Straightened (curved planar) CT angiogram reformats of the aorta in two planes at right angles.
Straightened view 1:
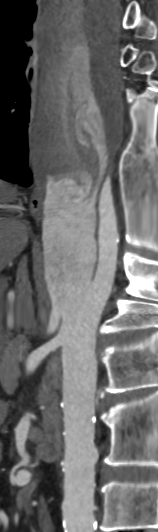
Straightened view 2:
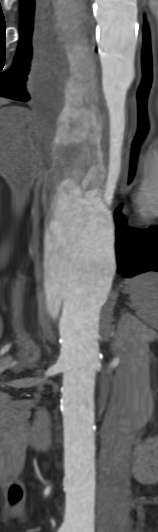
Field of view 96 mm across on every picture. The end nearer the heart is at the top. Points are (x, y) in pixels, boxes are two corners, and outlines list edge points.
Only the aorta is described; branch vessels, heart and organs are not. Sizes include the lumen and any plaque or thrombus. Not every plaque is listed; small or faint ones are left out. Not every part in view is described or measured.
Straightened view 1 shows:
Aorta from the descending thoracic part to the diaphragm (28, 0)-(125, 312): dissected and aneurysmal, greatest width here about 53 mm. True lumen: outline (107, 180) (110, 182) (110, 193) (118, 234) (114, 237) (114, 243) (117, 244) (117, 253) (113, 283) (111, 285) (91, 283) (96, 274) (100, 250) (98, 244) (99, 199). False lumen: (64, 87); (69, 251). Non-calcified wall material: (76, 23). Wall calcification: (117, 240).
Abdominal aorta (50, 308)-(103, 531): single lumen, without aneurysm or stenosis, cut off-center by this plane. Wall calcification: (62, 404); (64, 433); (64, 524); (93, 419); (95, 524).
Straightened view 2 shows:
Aorta from the descending thoracic part to the diaphragm (27, 0)-(137, 322): aneurysm with dissection, up to about 60 mm wide on this picture. True lumen: (118, 32). False lumen: (79, 256), near 250 HU. Non-calcified wall material: (51, 78); (73, 125).
Abdominal aorta (56, 307)-(101, 531): no aneurysm, dissection or stenosis, up to about 24 mm wide on this picture. Wall calcification: (62, 408); (93, 427); (100, 356).
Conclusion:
Aneurysm with dissection of the descending aorta. Aortic wall calcification.